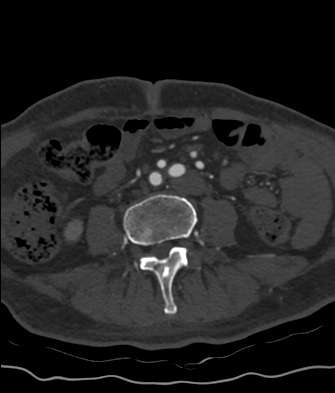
CT angiography of the lower abdomen, axial slice.
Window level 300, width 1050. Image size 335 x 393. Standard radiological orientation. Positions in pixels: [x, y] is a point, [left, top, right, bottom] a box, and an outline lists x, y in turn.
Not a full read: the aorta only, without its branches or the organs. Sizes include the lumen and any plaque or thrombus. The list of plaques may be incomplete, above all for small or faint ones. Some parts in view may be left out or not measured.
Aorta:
Right iliac artery [149, 172, 161, 185]: single lumen, without aneurysm or stenosis. Contrast-filled lumen: near 470 HU.
Left iliac artery [168, 164, 185, 177]: no aneurysm, dissection or stenosis.
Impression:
No aneurysm, dissection or stenosis here.